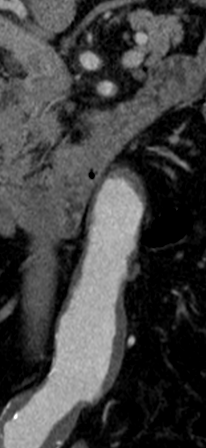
Coronal CT angiogram reformat of the abdominal aorta.
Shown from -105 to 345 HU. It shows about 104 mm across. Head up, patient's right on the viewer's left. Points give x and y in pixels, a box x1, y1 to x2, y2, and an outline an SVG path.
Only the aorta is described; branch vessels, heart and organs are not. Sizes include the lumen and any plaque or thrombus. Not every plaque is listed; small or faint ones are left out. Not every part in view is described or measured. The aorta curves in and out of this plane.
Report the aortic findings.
Abdominal aorta x1=77 y1=177 x2=142 y2=293: single lumen, without dissection or stenosis; this cut does not show the true width, up to about 24 mm wide on this picture. Non-calcified plaque or thrombus: (x=91, y=218), about 60 HU.
Abdominal aorta outline M76 287L122 297L117 302L124 308L125 340L121 341L113 382L92 401L7 403L23 391H38L48 381L56 357L54 332L60 320L58 316Z: aneurysm, greatest width here about 33 mm. Non-calcified plaque or thrombus: (x=25, y=396); (x=117, y=343).